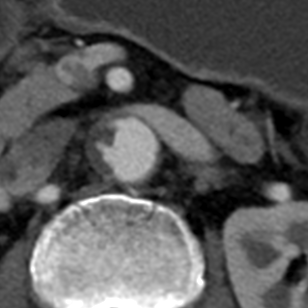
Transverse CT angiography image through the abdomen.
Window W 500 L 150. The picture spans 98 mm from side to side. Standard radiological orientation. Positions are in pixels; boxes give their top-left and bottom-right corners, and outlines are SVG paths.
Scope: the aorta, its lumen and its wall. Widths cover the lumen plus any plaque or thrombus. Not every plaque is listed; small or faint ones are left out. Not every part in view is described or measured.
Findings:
Abdominal aorta x1=87 y1=115 x2=158 y2=183: no aneurysm, dissection or stenosis, about 23 mm across. Lumen: outline M126 117L142 121L158 141L153 167L133 182L117 179L97 146L102 142L111 147L116 131L111 123Z, on the left side. Non-calcified wall material: outline M107 115L114 116L109 124L114 129V138L110 144L97 141L95 145L111 168L113 181L104 179L87 155V135L91 127Z, on the right side.
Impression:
No aneurysm, dissection or stenosis here. Atherosclerosis, with non-calcified plaque or thrombus.